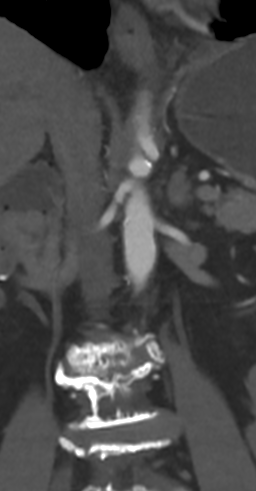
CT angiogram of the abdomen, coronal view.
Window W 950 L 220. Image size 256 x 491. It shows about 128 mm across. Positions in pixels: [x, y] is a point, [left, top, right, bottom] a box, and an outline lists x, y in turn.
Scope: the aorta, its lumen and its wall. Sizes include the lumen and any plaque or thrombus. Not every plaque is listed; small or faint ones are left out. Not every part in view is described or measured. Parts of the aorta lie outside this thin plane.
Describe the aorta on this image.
Aorta from the diaphragm to the abdominal part: outline [140, 93, 146, 93, 149, 101, 153, 139, 161, 143, 151, 160, 152, 169, 138, 180, 157, 221, 153, 233, 156, 257, 143, 285, 128, 285, 132, 281, 122, 231, 128, 197, 121, 183, 132, 177, 127, 166, 135, 146, 133, 118]
- finding: no aneurysm, dissection or stenosis
- size: only partly in this plane